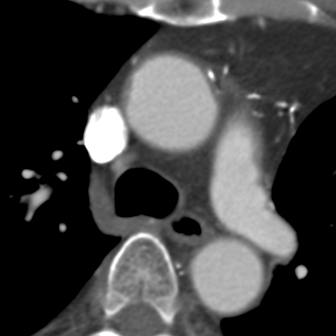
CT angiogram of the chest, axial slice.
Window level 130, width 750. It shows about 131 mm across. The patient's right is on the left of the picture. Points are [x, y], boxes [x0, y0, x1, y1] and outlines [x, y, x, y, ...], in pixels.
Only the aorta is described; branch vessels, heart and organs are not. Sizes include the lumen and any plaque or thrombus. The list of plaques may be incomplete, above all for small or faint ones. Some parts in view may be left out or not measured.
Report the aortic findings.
Ascending aorta [127, 57, 214, 147]: borderline calibre; not dissected or narrowed, diameter about 35 mm. Patent lumen: about 280 HU.
Descending aorta [195, 243, 259, 310]: single lumen, without aneurysm or stenosis, about 26 mm across.